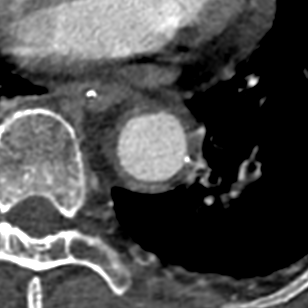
Axial CT angiography image of the chest.
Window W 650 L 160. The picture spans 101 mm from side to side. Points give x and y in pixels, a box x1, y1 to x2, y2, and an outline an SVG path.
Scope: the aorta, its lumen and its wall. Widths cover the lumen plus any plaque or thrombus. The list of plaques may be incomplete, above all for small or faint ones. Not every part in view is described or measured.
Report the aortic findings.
Descending thoracic aorta x1=108 y1=108 x2=199 y2=188: single lumen, without aneurysm or stenosis, about 29 mm across. Lumen: (x=152, y=147). Non-calcified wall material: (x=113, y=144), along the right anterior wall; (x=132, y=179), on the right posterior side; (x=192, y=145), on the left side.